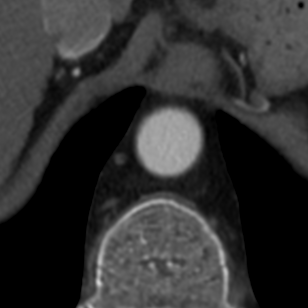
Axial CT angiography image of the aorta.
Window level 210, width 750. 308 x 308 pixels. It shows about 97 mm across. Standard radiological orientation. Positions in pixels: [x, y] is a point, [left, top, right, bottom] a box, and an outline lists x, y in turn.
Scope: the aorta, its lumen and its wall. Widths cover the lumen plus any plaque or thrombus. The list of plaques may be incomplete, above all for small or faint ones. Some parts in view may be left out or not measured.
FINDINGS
Aorta outline [162, 112, 178, 112, 197, 129, 197, 151, 175, 173, 151, 168, 138, 150, 143, 127]: no aneurysm, dissection or stenosis, about 19 mm across. Patent lumen: near 310 HU.
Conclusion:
No aneurysm, dissection or stenosis here.